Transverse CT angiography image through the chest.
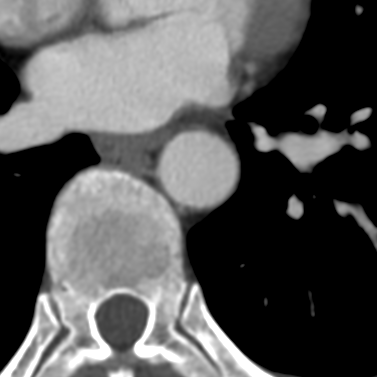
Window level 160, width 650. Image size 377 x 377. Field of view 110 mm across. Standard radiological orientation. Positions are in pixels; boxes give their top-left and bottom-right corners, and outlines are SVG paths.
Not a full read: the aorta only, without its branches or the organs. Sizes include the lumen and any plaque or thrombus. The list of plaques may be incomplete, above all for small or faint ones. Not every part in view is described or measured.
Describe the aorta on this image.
Descending thoracic aorta x1=159 y1=132 x2=236 y2=205: unremarkable, diameter about 22 mm.